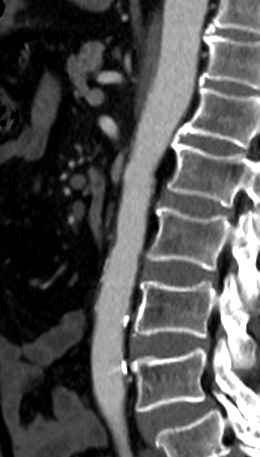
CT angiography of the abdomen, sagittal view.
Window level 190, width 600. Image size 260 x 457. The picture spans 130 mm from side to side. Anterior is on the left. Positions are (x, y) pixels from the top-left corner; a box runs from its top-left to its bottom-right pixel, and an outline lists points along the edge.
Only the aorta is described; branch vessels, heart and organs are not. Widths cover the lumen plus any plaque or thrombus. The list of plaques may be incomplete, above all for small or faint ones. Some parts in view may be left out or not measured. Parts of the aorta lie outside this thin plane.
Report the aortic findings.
Aorta from the descending thoracic part to the abdominal part outline (166, 0) (207, 3) (192, 92) (150, 172) (126, 309) (128, 332) (121, 342) (128, 378) (122, 384) (122, 420) (111, 425) (95, 390) (96, 329) (90, 324) (97, 319) (88, 315) (100, 305) (102, 297) (92, 295) (107, 272) (102, 269) (108, 237) (119, 220) (134, 136) (157, 77): single lumen, without aneurysm or stenosis, greatest width here about 19 mm. Non-calcified wall material: (93, 314); (98, 292); outline (114, 226) (117, 227) (117, 240) (108, 255) (107, 247) (111, 243) (110, 236) (114, 232). Calcified plaque: (124, 367); (126, 318).